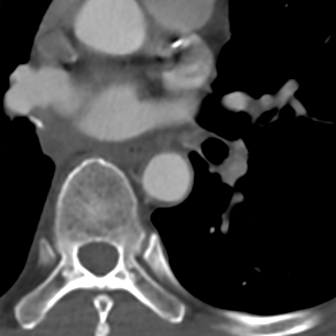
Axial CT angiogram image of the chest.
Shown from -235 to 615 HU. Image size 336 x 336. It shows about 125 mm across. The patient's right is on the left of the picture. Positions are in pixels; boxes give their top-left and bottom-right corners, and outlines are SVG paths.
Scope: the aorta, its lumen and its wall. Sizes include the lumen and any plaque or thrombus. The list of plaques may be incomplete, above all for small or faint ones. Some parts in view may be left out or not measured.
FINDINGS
Descending thoracic aorta x1=141 y1=152 x2=189 y2=200: single lumen, without aneurysm or stenosis, measuring 19 by 18 mm.
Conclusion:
No aneurysm, dissection or stenosis here.